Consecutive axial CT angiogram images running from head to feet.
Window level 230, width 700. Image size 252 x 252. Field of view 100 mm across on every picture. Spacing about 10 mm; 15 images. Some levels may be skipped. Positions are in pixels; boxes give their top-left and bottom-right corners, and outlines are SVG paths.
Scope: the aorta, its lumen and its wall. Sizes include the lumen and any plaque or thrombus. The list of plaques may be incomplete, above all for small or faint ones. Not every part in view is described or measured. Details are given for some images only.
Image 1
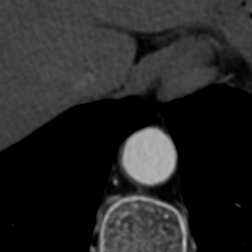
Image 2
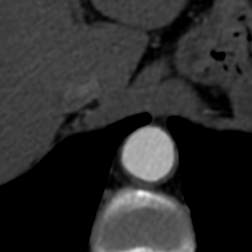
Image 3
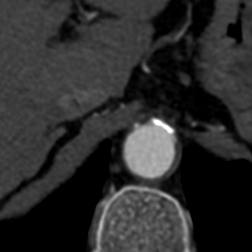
Image 1. Aorta x1=123 y1=129 x2=174 y2=183: no aneurysm, dissection or stenosis, diameter about 21 mm.
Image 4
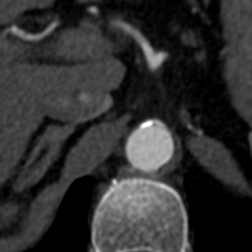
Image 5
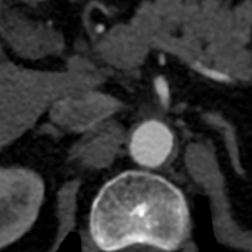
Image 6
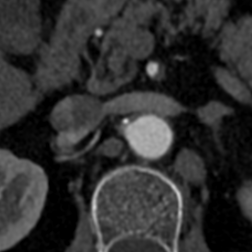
Image 4. Aorta x1=126 y1=122 x2=179 y2=175: single lumen, without aneurysm or stenosis, 22 x 20 mm. Lumen: (x=150, y=150). Non-calcified plaque or thrombus: (x=166, y=168), on the left posterior side. Wall calcification: (x=147, y=124), along the anterior wall.
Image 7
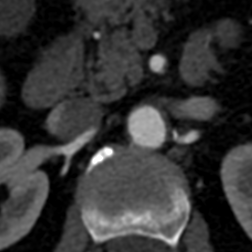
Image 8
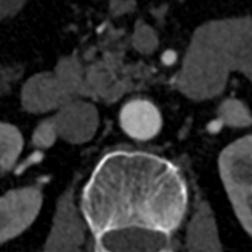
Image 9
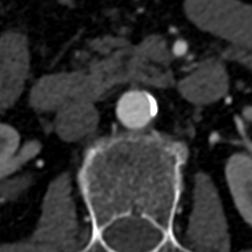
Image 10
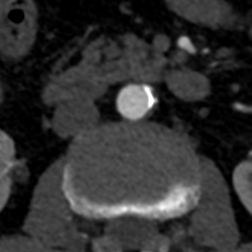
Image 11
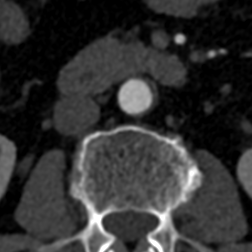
Image 8. Abdominal aorta x1=121 y1=102 x2=159 y2=138: not aneurysmal, dissected or narrowed, about 15 mm across.
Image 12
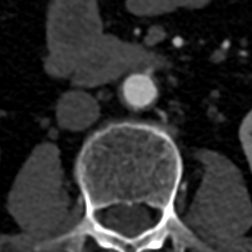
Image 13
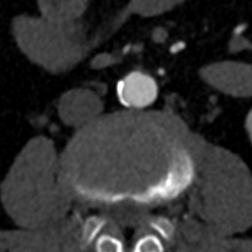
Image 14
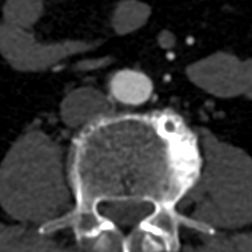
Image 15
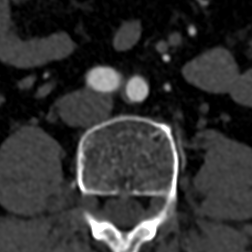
Image 15. Right iliac artery x1=89 y1=68 x2=118 y2=90: single lumen, without aneurysm or stenosis, about 9 mm wide, cut at a slant. Left iliac artery x1=128 y1=78 x2=147 y2=99: not aneurysmal, dissected or narrowed, about 8 mm wide, cut at a slant.
Impression:
No aneurysm, dissection or stenosis on these images. Atherosclerosis, with calcified plaque and non-calcified plaque or thrombus.